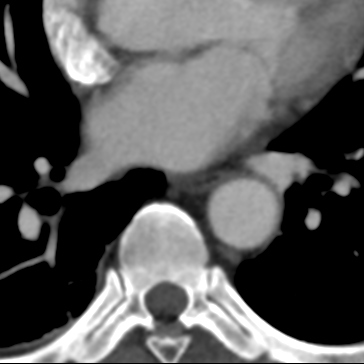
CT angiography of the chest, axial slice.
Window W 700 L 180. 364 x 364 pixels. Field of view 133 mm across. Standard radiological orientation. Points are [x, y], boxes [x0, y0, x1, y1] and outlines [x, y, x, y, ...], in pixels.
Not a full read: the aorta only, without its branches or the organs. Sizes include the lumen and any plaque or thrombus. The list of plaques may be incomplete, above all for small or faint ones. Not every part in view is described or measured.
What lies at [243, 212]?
Contrast-filled lumen of the descending thoracic aorta.
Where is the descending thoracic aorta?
[210, 179, 276, 246].
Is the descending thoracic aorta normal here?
Normal.
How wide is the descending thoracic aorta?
About 25 mm across.
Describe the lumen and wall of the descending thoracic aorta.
Contrast-filled lumen: near 280 HU.